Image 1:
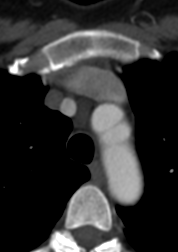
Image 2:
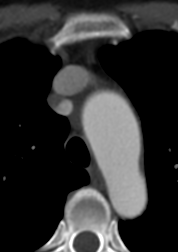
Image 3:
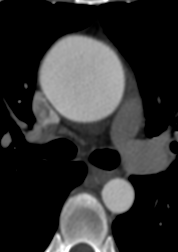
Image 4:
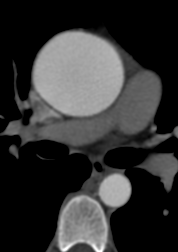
CT angiogram of the aorta, axial stack going downward.
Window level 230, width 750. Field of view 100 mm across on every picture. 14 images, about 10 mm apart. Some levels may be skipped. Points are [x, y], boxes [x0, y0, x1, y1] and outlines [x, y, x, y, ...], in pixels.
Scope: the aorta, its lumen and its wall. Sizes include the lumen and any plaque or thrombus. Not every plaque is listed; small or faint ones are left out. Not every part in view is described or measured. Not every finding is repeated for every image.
Image 1. Aortic arch [93, 105, 140, 201]: not aneurysm-sized on this cut, with no dissection or stenosis, cut lengthwise, about 17 mm wide.
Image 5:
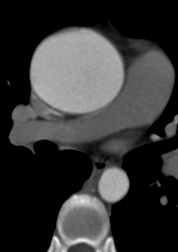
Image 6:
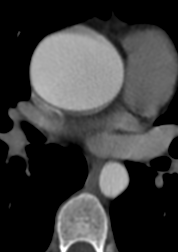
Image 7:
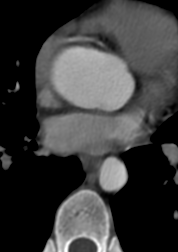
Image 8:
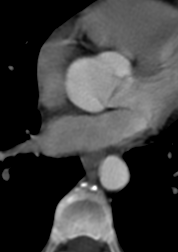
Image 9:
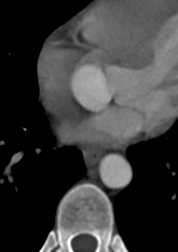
Image 5. Proximal ascending aorta [31, 30, 122, 112]: aneurysmal, about 46 mm wide, cut at a slant. Descending thoracic aorta [99, 169, 128, 200]: single lumen, without aneurysm or stenosis, measuring 19 by 16 mm.
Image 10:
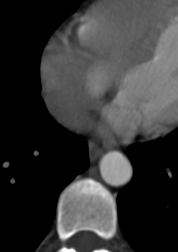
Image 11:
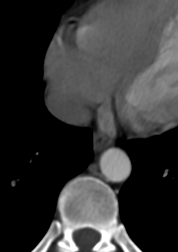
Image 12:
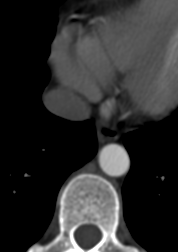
Image 11. Descending thoracic aorta [101, 150, 129, 180]: single lumen, without aneurysm or stenosis, measuring 18 by 16 mm.
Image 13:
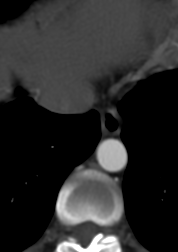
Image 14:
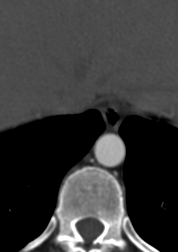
Image 14. Descending thoracic aorta [95, 134, 123, 165]: single lumen, without aneurysm or stenosis, 18 x 16 mm.
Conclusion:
Aneurysm of the ascending aorta, seen from images 3 to 6, widest on image 4 (short axis about 47 mm).